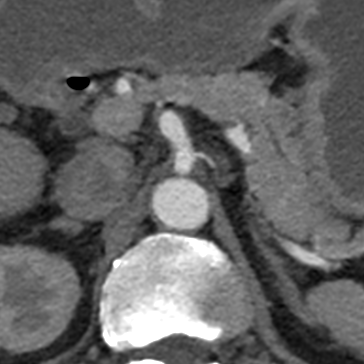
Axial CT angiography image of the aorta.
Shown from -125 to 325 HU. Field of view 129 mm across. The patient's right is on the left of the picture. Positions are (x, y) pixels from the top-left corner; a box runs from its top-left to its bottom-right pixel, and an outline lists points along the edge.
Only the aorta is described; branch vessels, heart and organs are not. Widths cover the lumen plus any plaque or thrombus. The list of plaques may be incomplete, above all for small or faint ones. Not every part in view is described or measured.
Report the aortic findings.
Aorta (153, 178)-(207, 228): not aneurysmal, dissected or narrowed, about 19 mm across.